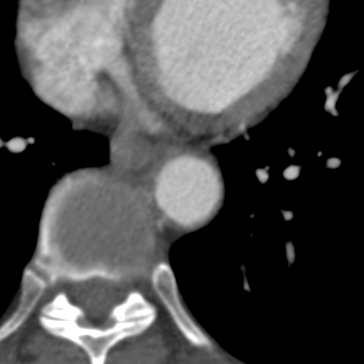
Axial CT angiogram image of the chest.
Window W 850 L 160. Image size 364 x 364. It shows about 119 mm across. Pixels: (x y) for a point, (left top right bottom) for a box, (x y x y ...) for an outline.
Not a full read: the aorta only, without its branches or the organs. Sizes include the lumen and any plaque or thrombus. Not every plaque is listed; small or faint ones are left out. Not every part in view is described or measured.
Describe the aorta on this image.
Descending aorta: (156 157 217 224)
- finding: single lumen, without aneurysm or stenosis
- size: measuring 22 by 20 mm
- patent lumen: about 350 HU